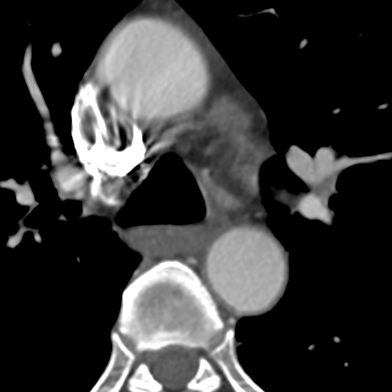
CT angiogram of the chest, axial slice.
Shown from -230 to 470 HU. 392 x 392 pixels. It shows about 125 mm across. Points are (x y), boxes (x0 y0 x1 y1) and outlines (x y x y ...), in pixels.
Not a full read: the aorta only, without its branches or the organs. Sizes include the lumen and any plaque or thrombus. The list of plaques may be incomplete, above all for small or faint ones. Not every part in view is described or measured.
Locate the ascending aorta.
(98 19 206 115).
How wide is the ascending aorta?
Diameter about 32 mm.
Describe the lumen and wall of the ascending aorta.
Patent lumen: about 270 HU.
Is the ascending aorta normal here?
No aneurysm, dissection or stenosis.
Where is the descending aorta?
(207 229 283 310).
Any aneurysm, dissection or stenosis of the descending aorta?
No aneurysm, dissection or stenosis.
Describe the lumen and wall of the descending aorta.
Patent lumen: about 240 HU.
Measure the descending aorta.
Diameter about 25 mm.